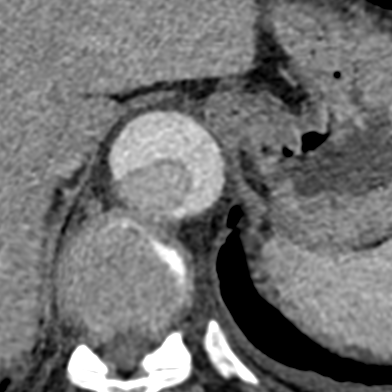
CT angiogram of the chest, axial slice.
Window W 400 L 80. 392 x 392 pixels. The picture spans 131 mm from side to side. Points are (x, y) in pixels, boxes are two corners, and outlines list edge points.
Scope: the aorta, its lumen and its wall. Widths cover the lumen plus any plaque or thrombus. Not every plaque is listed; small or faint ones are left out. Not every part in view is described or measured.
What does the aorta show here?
[{"segment": "descending aorta", "location": "outline (148, 113) (178, 113) (191, 117) (219, 147) (223, 184) (217, 198) (203, 210) (181, 218) (140, 216) (119, 193) (109, 163) (111, 148) (134, 119)", "finding": "dissection, with two lumens", "size": "measuring 39 by 35 mm", "true lumen": "(170, 179), on the posterior side", "false lumen": "(166, 138), near 180 HU"}]